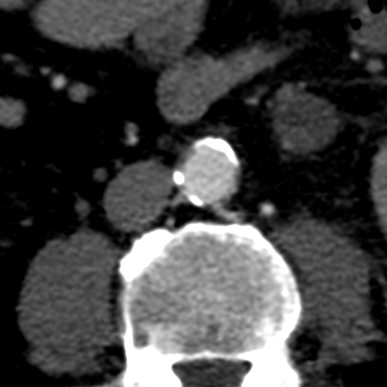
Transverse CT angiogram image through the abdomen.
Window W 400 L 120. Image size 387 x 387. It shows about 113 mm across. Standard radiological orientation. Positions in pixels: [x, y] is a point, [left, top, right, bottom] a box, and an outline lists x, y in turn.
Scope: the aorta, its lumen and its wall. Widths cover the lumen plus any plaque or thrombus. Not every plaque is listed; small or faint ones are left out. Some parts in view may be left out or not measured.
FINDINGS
Abdominal aorta outline [201, 137, 221, 137, 235, 156, 233, 187, 212, 203, 193, 203, 177, 184, 177, 172]: no aneurysm, dissection or stenosis, about 16 mm wide, cut at a slant. Patent lumen: outline [209, 149, 221, 151, 233, 165, 233, 187, 216, 201, 204, 203, 200, 194, 184, 194, 184, 165, 193, 151, 208, 153]. Wall calcification: [178, 178], on the right side; [196, 201], on the right posterior side; [221, 145], on the left anterior side.
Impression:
No aneurysm, dissection or stenosis here. Atherosclerosis, with aortic wall calcification.